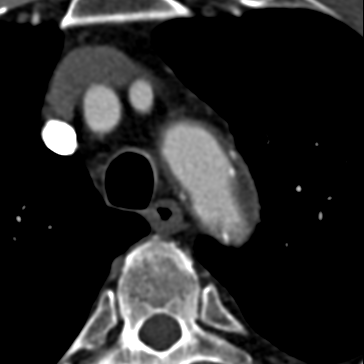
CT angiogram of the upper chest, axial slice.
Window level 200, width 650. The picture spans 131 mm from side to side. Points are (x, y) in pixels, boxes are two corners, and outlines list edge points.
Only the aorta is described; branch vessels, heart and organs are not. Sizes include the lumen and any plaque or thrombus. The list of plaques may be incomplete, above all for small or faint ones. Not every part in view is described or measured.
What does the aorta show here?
Aortic arch outline (176, 126) (202, 129) (221, 150) (229, 154) (233, 174) (227, 185) (238, 215) (237, 226) (231, 232) (221, 231) (216, 223) (208, 223) (198, 215) (193, 195) (172, 170) (165, 156) (165, 137): no aneurysm, dissection or stenosis, cut off-center by this plane. Patent lumen: about 290 HU.